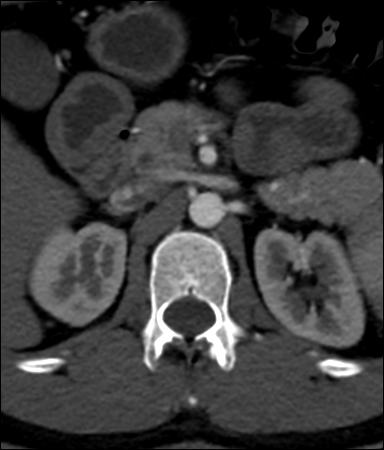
CT angiogram of the abdomen, axial slice.
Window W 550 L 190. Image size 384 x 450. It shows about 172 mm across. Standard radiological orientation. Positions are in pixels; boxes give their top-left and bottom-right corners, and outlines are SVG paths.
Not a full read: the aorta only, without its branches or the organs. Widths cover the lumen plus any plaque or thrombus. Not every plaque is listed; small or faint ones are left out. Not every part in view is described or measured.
Findings:
Abdominal aorta x1=191 y1=194 x2=224 y2=225: normal, diameter about 15 mm.
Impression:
Normal aorta here.